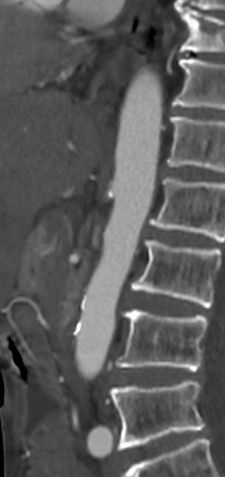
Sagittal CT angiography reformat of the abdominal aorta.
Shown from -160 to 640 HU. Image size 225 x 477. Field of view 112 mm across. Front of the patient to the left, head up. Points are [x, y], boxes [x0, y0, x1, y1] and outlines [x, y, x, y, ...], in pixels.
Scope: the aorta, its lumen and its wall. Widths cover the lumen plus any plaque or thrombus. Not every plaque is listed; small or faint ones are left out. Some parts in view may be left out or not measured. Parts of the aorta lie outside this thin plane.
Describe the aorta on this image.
Aorta from the diaphragm to the abdominal part outline [141, 75, 152, 77, 159, 97, 150, 201, 118, 289, 103, 361, 93, 374, 84, 374, 77, 356, 77, 325, 82, 324, 82, 303, 104, 256, 106, 228, 116, 203, 110, 191, 116, 178, 121, 118]: not aneurysmal, dissected or narrowed, greatest width here about 20 mm. Wall calcification: [78, 327]; [83, 304].